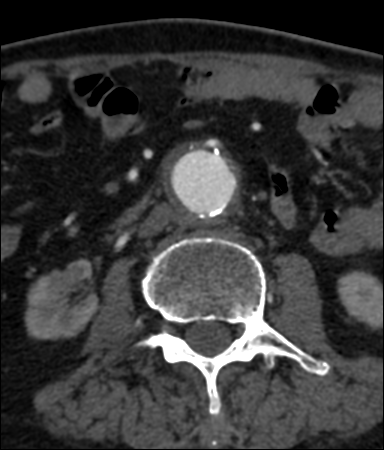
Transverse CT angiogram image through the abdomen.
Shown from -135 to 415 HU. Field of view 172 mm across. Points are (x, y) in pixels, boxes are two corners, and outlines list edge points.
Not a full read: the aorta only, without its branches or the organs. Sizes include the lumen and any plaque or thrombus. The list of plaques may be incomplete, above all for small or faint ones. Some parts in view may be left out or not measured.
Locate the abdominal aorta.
(164, 141)-(239, 218).
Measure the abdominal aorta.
Measuring 36 by 32 mm.
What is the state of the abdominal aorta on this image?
Aneurysmal.
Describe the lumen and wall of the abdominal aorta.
Contrast-filled lumen: outline (198, 150) (219, 154) (234, 177) (233, 192) (225, 206) (212, 210) (203, 218) (182, 202) (173, 187) (173, 171) (177, 162) (184, 155), near 260 HU. Non-calcified wall material: outline (189, 141) (206, 141) (211, 152) (198, 149) (185, 153) (173, 167) (171, 186) (188, 209) (188, 212) (185, 212) (165, 189) (164, 166) (168, 156) (178, 146), along the right anterior wall. Calcified plaque: (216, 151), on the left anterior side; (218, 211), along the left posterior wall.